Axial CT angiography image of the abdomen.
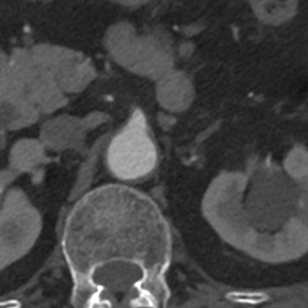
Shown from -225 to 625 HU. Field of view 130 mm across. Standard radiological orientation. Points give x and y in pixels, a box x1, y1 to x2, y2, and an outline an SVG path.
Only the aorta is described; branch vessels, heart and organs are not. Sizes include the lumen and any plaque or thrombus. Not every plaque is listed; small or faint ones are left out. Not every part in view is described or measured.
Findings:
Abdominal aorta x1=109 y1=129 x2=154 y2=178: no aneurysm, dissection or stenosis, about 20 mm across. Contrast-filled lumen: about 320 HU.
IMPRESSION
No aneurysm, dissection or stenosis here.